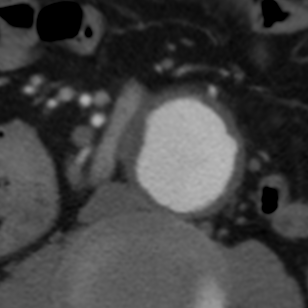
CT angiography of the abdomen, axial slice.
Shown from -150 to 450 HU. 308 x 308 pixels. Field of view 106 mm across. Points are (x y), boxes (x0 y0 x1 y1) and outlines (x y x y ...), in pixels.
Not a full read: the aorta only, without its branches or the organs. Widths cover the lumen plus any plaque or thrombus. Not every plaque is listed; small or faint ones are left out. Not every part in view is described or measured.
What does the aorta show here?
Abdominal aorta (121 88 243 216): aneurysmal dilatation, diameter about 43 mm. Patent lumen: (186 156), about 250 HU. Non-calcified wall material: outline (174 88 204 92 221 104 237 125 241 143 236 144 226 133 223 120 200 101 186 97 164 103 147 120 145 144 136 168 138 183 134 184 121 157 125 127 153 96), along the right anterior wall; outline (237 150 243 153 243 169 235 191 218 208 192 216 191 211 206 205 225 188), on the left posterior side.